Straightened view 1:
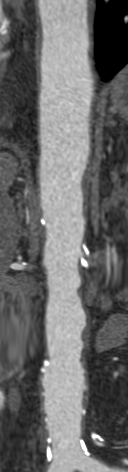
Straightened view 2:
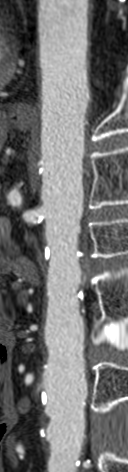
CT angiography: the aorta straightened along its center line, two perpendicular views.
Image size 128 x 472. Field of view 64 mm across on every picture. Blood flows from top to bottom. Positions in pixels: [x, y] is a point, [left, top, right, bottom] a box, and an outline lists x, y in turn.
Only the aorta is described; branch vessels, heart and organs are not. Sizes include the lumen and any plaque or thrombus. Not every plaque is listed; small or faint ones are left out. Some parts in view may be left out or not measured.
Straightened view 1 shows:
Aorta from the descending thoracic part to the abdominal part [34, 0, 96, 471]: no aneurysm, dissection or stenosis, greatest width here about 28 mm. Non-calcified wall material: outline [34, 0, 38, 0, 38, 15, 43, 39, 39, 69, 35, 61, 37, 16, 34, 10]; outline [86, 167, 90, 170, 87, 178, 87, 194, 84, 196, 81, 180]; outline [87, 0, 93, 0, 94, 9, 91, 41, 88, 39]. Calcified plaque: [43, 222]; [46, 363]; [49, 455]; [83, 446]; [84, 262]; [86, 250].
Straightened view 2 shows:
Aorta from the descending thoracic part to the abdominal part [33, 0, 93, 471]: no aneurysm, dissection or stenosis, greatest width here about 28 mm. Non-calcified wall material: [44, 422]; [89, 36]. Calcified plaque: [44, 397]; [47, 252]; [80, 295].
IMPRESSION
No aneurysm, dissection or stenosis here. Atherosclerosis, with calcified and non-calcified wall material.